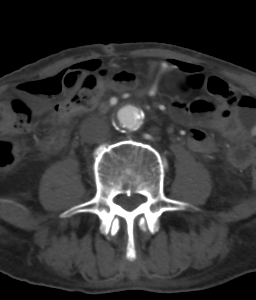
Axial CT angiography image of the abdomen.
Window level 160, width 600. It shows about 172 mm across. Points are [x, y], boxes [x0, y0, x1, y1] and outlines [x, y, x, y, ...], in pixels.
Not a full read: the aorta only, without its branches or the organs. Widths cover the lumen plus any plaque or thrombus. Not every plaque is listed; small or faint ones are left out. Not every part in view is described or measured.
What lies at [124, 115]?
Patent lumen of the abdominal aorta.
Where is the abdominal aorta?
[110, 101, 145, 133].
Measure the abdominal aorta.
About 22 mm across.
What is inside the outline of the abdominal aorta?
Patent lumen: outline [129, 105, 137, 109, 136, 112, 129, 109, 132, 120, 133, 121, 137, 115, 139, 115, 140, 118, 138, 123, 130, 129, 128, 123, 125, 125, 118, 119, 118, 112, 120, 109], 35% of the cross-section. Wall thickening: [122, 105], on the right anterior side; [128, 131], on the posterior side.
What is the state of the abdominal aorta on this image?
Non-enhancing thickening of the wall that narrows the lumen.